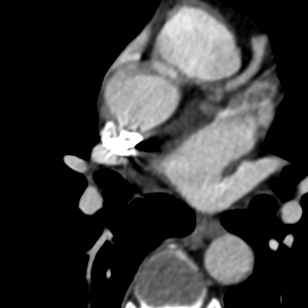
Transverse CT angiogram image through the chest.
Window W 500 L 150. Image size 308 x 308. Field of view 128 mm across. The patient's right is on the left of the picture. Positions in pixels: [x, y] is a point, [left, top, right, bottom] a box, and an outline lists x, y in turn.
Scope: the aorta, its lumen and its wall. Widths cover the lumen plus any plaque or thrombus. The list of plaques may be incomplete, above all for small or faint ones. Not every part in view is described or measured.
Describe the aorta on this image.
[{"segment": "ascending aorta", "location": "[104, 52, 179, 134]", "finding": "no aneurysm, dissection or stenosis", "size": "measuring 34 by 31 mm"},
{"segment": "descending thoracic aorta", "location": "[205, 235, 251, 282]", "finding": "no aneurysm, dissection or stenosis", "size": "21 x 20 mm", "contrast-filled lumen": "about 220 HU"}]